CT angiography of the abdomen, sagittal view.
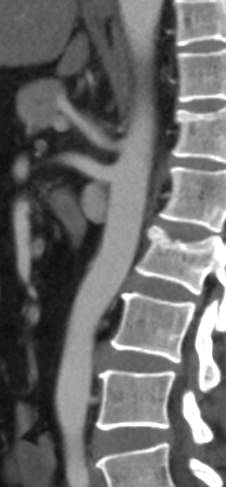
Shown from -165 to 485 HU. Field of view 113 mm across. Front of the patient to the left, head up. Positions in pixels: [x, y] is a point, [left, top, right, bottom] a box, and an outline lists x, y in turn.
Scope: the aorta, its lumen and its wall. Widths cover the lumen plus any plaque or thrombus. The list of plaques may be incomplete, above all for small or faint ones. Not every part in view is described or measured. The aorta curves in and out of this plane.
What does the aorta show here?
Descending thoracic aorta [121, 0, 160, 50]: unremarkable, only partly in this plane.
Aorta from the diaphragm to the abdominal part outline [140, 116, 150, 124, 136, 241, 122, 281, 91, 329, 83, 422, 78, 433, 68, 433, 60, 418, 59, 382, 70, 328, 78, 296, 101, 253, 108, 227, 113, 183, 107, 172, 122, 159, 125, 150, 120, 146, 125, 145, 122, 142, 133, 133]: normal, only partly in this plane.